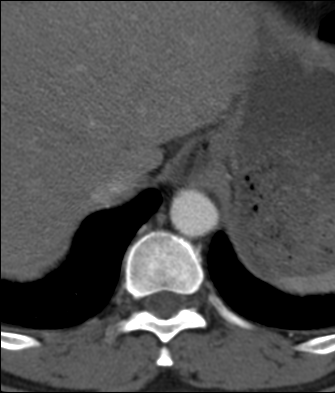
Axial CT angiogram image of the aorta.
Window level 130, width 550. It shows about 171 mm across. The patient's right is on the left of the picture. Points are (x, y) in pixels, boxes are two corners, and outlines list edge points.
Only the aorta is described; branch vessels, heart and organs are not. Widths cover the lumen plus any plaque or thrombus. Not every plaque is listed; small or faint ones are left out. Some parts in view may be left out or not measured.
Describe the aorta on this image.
Aorta (172, 191)-(215, 235): normal, measuring 23 by 22 mm. Contrast-filled lumen: near 230 HU.